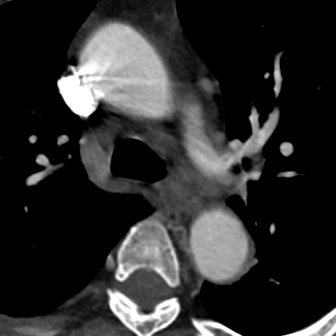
Transverse CT angiogram image through the chest.
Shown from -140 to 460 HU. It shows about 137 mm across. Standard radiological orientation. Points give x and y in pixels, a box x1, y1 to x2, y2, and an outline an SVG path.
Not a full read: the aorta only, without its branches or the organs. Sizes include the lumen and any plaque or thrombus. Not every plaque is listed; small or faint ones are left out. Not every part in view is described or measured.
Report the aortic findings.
Ascending aorta x1=80 y1=23 x2=172 y2=116: not aneurysmal, dissected or narrowed, about 30 mm wide, cut at a slant.
Descending aorta x1=191 y1=210 x2=246 y2=279: no aneurysm, dissection or stenosis, short axis about 23 mm (oblique cut). Lumen: near 260 HU.